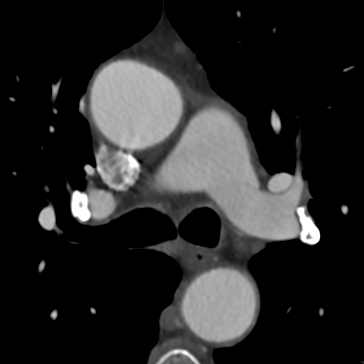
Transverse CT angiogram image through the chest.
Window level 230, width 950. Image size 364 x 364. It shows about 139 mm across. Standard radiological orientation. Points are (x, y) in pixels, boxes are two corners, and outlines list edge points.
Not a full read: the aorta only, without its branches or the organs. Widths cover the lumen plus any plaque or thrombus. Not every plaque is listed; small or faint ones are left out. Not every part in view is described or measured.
FINDINGS
Ascending aorta outline (117, 61) (132, 61) (153, 68) (177, 89) (181, 100) (179, 118) (172, 130) (156, 143) (147, 146) (116, 143) (99, 128) (94, 119) (94, 82) (109, 64): no aneurysm, dissection or stenosis, about 34 mm across. Patent lumen: near 410 HU.
Descending thoracic aorta outline (212, 270) (233, 270) (241, 274) (253, 290) (250, 323) (241, 334) (226, 340) (203, 338) (189, 325) (184, 315) (187, 290) (198, 277): unremarkable, diameter about 27 mm.
IMPRESSION
No aneurysm, dissection or stenosis here.